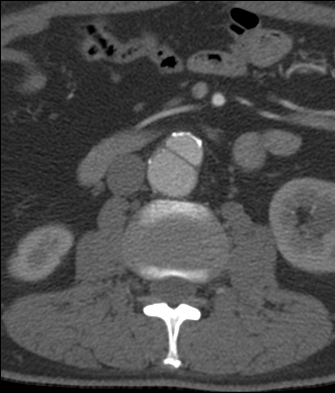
Axial CT angiography image of the abdomen.
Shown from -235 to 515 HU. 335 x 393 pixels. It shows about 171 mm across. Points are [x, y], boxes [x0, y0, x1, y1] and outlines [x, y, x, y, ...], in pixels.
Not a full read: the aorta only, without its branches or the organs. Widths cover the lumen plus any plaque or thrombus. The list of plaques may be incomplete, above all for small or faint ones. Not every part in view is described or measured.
Aorta:
Abdominal aorta [147, 131, 205, 198]: dissection, with two lumens, 37 x 28 mm. True lumen: outline [186, 133, 194, 136, 194, 142, 201, 149, 201, 159, 198, 163, 166, 145, 166, 141, 172, 135, 175, 138, 182, 138], on the left anterior side, about 210 HU. False lumen: [169, 179], on the right posterior side, about 190 HU. Non-calcified plaque or thrombus: [164, 147], on the right anterior side; [198, 172], on the left side. Wall calcification: [150, 162], along the right wall; [174, 134], on the anterior side; [199, 142], along the left anterior wall.
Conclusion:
Dissection of the abdominal aorta. Calcified plaque.